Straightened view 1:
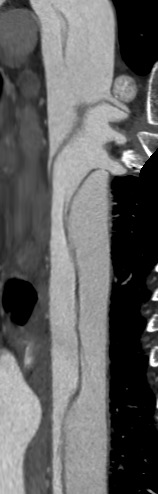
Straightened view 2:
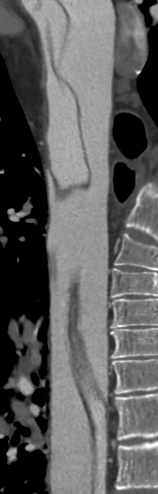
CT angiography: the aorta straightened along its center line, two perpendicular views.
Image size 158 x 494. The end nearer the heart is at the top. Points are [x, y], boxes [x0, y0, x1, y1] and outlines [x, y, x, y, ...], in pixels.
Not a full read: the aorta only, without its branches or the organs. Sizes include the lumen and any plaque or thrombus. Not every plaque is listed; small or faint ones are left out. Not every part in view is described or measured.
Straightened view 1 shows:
[{"segment": "aorta from the ascending part to the descending thoracic part", "location": "[33, 0, 128, 493]", "finding": "dissected, with a true and a false lumen", "true lumen": "outline [54, 179, 57, 217, 60, 222, 64, 214, 70, 223, 58, 237, 64, 246, 69, 243, 77, 306, 79, 379, 66, 405, 70, 410, 58, 416, 55, 428, 64, 458, 63, 493, 52, 491, 51, 458]; outline [112, 98, 127, 107, 121, 110, 126, 117, 108, 122, 123, 140, 107, 136, 103, 157, 66, 200, 61, 178, 77, 145, 88, 151, 90, 123, 73, 139, 100, 106, 117, 106]", "false lumen": "outline [47, 0, 107, 0, 114, 22, 111, 95, 90, 105, 78, 103, 74, 106, 77, 118, 72, 126, 77, 130, 70, 147, 75, 148, 60, 179, 56, 169, 54, 177, 48, 174, 51, 144, 47, 126, 47, 81, 41, 24, 33, 9]; outline [106, 153, 113, 160, 107, 172, 106, 493, 65, 493, 67, 455, 59, 442, 57, 422, 74, 407, 81, 367, 76, 360, 79, 313, 73, 303, 79, 299, 79, 280, 67, 236, 73, 226, 62, 207, 70, 205, 82, 175, 93, 171]"}]
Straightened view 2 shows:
[{"segment": "aorta from the ascending part to the descending thoracic part", "location": "[21, 0, 115, 493]", "finding": "dissected, with a true and a false lumen", "true lumen": "[52, 28]; [100, 457]", "false lumen": "[78, 239]; [105, 393]"}]
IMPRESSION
Dissection of the ascending aorta, aortic arch and descending thoracic aorta. Stanford type A dissection, since it involves the ascending aorta.